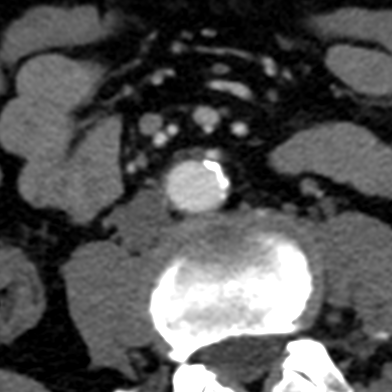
Transverse CT angiogram image through the abdomen.
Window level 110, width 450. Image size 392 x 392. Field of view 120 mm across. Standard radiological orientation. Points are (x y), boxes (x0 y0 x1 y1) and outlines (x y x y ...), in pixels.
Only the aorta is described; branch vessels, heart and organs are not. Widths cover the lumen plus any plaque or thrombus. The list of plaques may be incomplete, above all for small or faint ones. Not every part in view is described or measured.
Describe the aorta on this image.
Abdominal aorta outline (202 158 211 158 222 167 229 179 226 196 205 209 180 207 171 198 168 179 185 162 198 162): no aneurysm, dissection or stenosis, measuring 19 by 16 mm. Wall calcification: (211 165), along the left anterior wall.